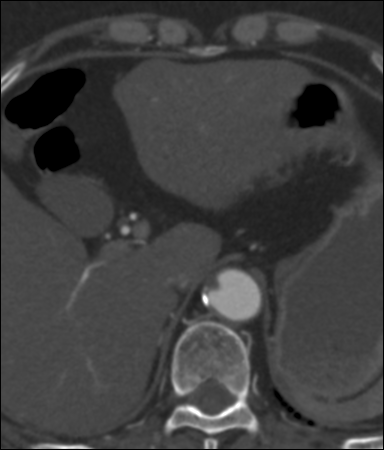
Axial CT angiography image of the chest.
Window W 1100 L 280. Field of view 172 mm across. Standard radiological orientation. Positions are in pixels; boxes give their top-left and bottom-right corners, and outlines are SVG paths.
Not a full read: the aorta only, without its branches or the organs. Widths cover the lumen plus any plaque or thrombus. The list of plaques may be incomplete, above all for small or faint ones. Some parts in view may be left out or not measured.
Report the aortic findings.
Descending thoracic aorta x1=203 y1=270 x2=260 y2=318: single lumen, without aneurysm or stenosis, 26 x 22 mm. Contrast-filled lumen: near 390 HU. Non-calcified plaque or thrombus: (x=212, y=284), on the right anterior side. Wall calcification: (x=205, y=299), on the right side.